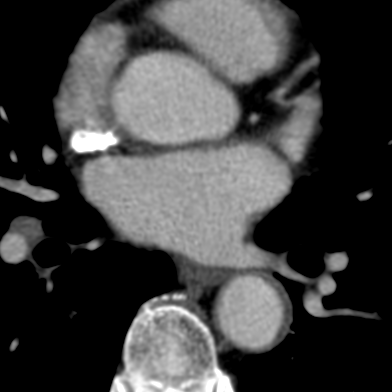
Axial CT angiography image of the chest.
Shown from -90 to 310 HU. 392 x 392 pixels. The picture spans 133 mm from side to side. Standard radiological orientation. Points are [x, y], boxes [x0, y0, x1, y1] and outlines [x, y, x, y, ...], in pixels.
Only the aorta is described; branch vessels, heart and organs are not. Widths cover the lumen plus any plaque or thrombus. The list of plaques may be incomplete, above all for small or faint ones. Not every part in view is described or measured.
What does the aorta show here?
[{"segment": "proximal ascending aorta", "location": "outline [149, 54, 174, 54, 200, 64, 232, 96, 236, 106, 232, 126, 222, 136, 196, 138, 180, 144, 152, 142, 132, 134, 116, 117, 112, 93, 126, 69, 137, 58]", "finding": "no dissection or stenosis seen; the true width is hard to judge on this cut", "size": "about 30 mm wide, cut at a slant"},
{"segment": "descending thoracic aorta", "location": "outline [243, 271, 269, 273, 281, 283, 289, 299, 291, 327, 285, 339, 273, 349, 247, 351, 229, 343, 219, 331, 215, 317, 217, 291, 227, 279]", "finding": "not aneurysmal, dissected or narrowed", "size": "diameter about 27 mm", "lumen": "outline [245, 275, 259, 277, 267, 283, 275, 291, 281, 307, 279, 327, 273, 339, 261, 347, 241, 345, 231, 339, 223, 331, 219, 319, 223, 291, 233, 279]", "non-calcified plaque or thrombus": "outline [259, 271, 269, 273, 281, 283, 291, 305, 289, 333, 273, 349, 269, 349, 268, 344, 280, 327, 282, 307, 276, 291, 258, 276], along the left wall"}]